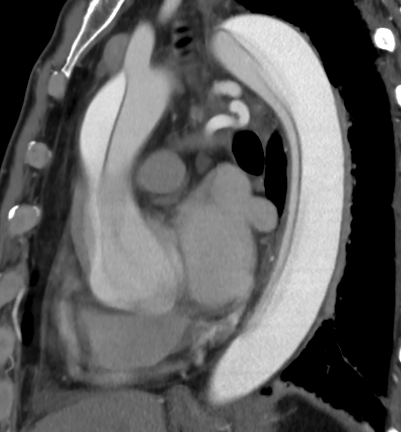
CT angiogram, oblique sagittal view along the aortic arch.
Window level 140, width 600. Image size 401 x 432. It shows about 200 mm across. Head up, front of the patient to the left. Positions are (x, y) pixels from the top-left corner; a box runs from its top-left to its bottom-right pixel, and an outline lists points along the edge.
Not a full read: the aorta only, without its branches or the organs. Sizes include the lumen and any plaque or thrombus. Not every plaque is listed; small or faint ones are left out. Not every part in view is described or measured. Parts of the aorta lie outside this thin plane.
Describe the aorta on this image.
[{"segment": "ascending aorta", "location": "outline (149, 66) (154, 70) (162, 71) (169, 77) (169, 93) (159, 118) (131, 158) (128, 166) (128, 176) (125, 180) (128, 181) (128, 191) (133, 201) (100, 214) (84, 215) (89, 197) (89, 182) (79, 148) (79, 138) (90, 102) (112, 77) (121, 72) (136, 75)", "finding": "dissection", "size": "up to about 32 mm wide on this picture", "true lumen": "(144, 101)", "false lumen": "outline (119, 73) (127, 76) (124, 79) (127, 85) (124, 87) (124, 95) (120, 97) (122, 100) (119, 109) (115, 111) (117, 114) (106, 142) (101, 178) (103, 198) (117, 201) (115, 208) (87, 216) (84, 209) (89, 197) (89, 180) (79, 148) (81, 127) (90, 102) (102, 87), near 340 HU"},
{"segment": "aorta from the arch to the descending thoracic part", "location": "outline (239, 15) (272, 17) (307, 42) (345, 110) (354, 170) (346, 196) (348, 240) (329, 314) (266, 380) (214, 402) (214, 370) (246, 329) (275, 271) (293, 177) (290, 139) (269, 91) (239, 79) (213, 51) (221, 24)", "finding": "dissection, with two lumens", "size": "up to about 33 mm wide on this picture", "true lumen": "(234, 59), about 250 HU", "false lumen": "(321, 190), near 350 HU", "non-calcified plaque or thrombus": "outline (334, 92) (344, 110) (343, 125) (353, 167) (346, 196) (348, 230) (343, 244) (343, 266) (331, 296) (329, 314) (319, 320) (306, 338) (333, 274) (345, 196) (342, 142)"}]
The ascending aorta is involved: Stanford type A.